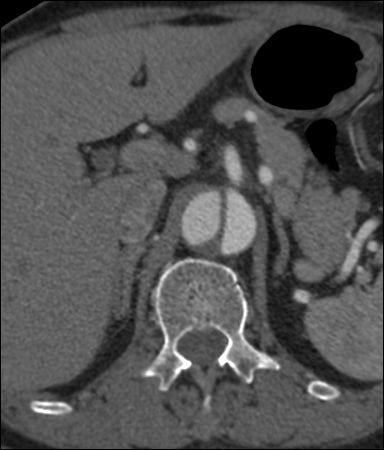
Transverse CT angiography image through the aorta.
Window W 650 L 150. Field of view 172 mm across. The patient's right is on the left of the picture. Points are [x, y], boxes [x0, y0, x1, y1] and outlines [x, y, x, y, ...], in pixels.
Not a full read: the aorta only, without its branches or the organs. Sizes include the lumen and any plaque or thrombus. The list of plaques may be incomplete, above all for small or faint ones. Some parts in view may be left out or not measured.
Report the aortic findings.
[{"segment": "aorta", "location": "[183, 189, 249, 255]", "finding": "dissected, with a true and a false lumen", "size": "about 30 mm across", "true lumen": "outline [228, 192, 238, 194, 248, 204, 249, 220, 239, 248, 236, 251, 223, 252, 222, 242, 227, 229], on the left side", "false lumen": "[201, 220], on the right side, near 230 HU", "non-calcified wall material": "outline [217, 189, 226, 191, 227, 201, 221, 242, 222, 255, 207, 255, 197, 251, 194, 245, 210, 239, 219, 228, 221, 199], on the posterior side"}]